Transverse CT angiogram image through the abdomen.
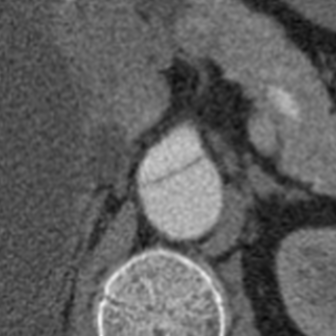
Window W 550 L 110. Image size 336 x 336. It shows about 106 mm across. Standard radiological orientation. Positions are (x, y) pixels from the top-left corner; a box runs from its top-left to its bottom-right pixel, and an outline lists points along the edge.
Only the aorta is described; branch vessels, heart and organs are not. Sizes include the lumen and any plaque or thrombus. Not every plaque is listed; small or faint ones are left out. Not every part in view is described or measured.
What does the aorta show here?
Abdominal aorta: (140, 143)-(220, 235)
- finding: dissection
- size: 30 x 24 mm
- true lumen: outline (161, 143) (192, 154) (194, 159) (154, 180) (147, 178) (142, 182) (140, 167) (149, 152), along the right anterior wall
- false lumen: outline (202, 161) (213, 169) (212, 175) (218, 176) (220, 205) (215, 221) (196, 235) (170, 235) (149, 216) (142, 189) (148, 184) (160, 186) (164, 179), on the left posterior side, about 210 HU